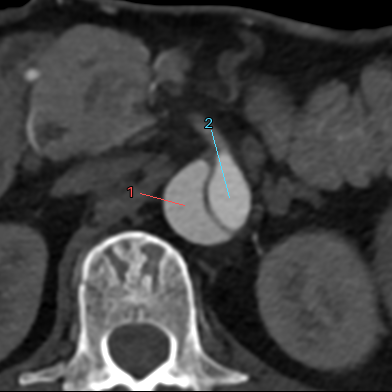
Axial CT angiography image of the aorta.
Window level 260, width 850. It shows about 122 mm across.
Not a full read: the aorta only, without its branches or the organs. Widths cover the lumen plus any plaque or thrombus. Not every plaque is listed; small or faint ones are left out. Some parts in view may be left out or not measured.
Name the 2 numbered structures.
1. False lumen of the aorta.
2. True lumen of the aorta.
Dissection of the aorta.